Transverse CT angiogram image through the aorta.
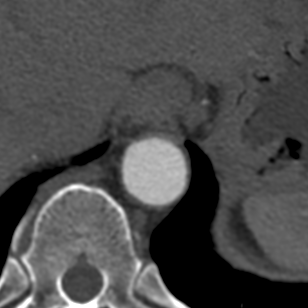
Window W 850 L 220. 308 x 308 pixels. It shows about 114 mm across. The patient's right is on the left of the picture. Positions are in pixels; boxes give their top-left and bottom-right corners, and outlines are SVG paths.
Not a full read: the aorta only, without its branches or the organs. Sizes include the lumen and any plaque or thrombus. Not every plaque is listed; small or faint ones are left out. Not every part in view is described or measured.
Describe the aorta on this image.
Aorta x1=125 y1=141 x2=184 y2=202: no aneurysm, dissection or stenosis, about 23 mm across.